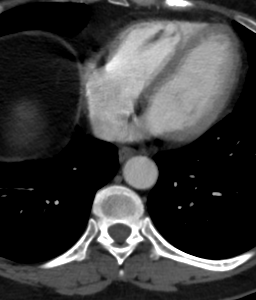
Transverse CT angiography image through the chest.
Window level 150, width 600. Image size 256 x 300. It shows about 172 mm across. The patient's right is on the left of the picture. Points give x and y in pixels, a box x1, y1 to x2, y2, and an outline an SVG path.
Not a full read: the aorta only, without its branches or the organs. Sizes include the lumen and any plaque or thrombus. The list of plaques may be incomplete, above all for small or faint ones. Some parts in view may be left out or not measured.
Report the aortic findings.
Descending aorta x1=124 y1=157 x2=156 y2=187: no aneurysm, dissection or stenosis, diameter about 21 mm. Patent lumen: about 220 HU.